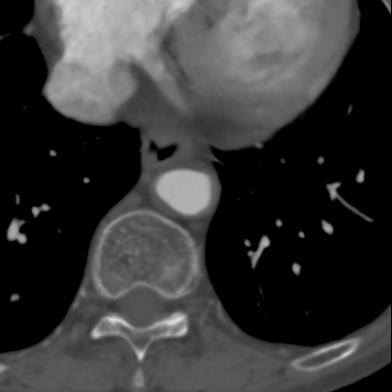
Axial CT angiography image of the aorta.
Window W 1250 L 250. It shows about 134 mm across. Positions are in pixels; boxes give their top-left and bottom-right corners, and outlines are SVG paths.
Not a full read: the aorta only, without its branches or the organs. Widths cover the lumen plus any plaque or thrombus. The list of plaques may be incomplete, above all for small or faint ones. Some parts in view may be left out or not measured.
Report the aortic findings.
Aorta x1=151 y1=162 x2=218 y2=218: no aneurysm, dissection or stenosis, measuring 24 by 20 mm. Lumen: (x=187, y=191). Non-calcified wall material: (x=167, y=210), on the right posterior side; (x=197, y=166), on the left anterior side.